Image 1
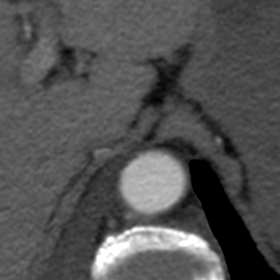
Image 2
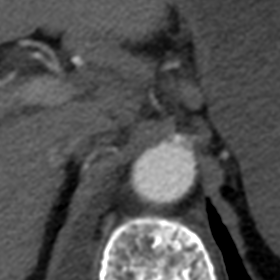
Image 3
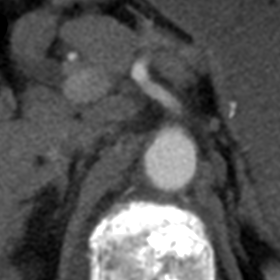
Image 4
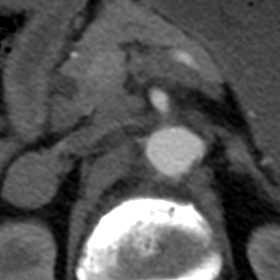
Axial CT angiogram series of the aorta from top to bottom.
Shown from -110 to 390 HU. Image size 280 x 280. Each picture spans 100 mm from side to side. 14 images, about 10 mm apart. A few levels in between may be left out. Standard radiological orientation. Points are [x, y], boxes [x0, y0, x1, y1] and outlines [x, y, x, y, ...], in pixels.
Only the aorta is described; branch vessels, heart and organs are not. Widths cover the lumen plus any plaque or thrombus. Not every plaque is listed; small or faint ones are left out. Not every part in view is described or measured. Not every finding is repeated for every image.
Image 3. Aorta outline [162, 133, 180, 133, 194, 150, 192, 176, 177, 189, 160, 187, 147, 172, 147, 152]: not aneurysmal, dissected or narrowed, 21 x 17 mm.
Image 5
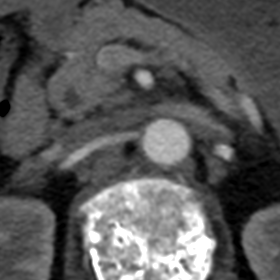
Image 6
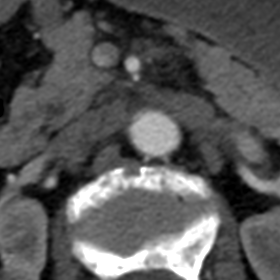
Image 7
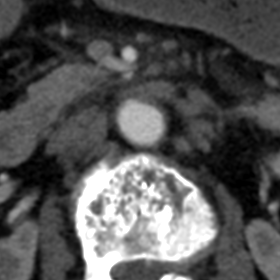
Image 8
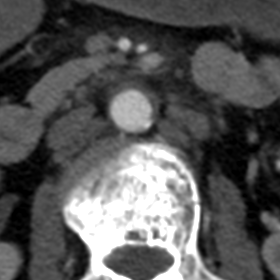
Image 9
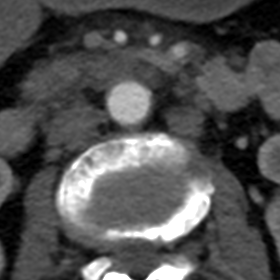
Image 6. Abdominal aorta outline [145, 113, 166, 117, 176, 127, 176, 143, 170, 149, 151, 153, 143, 151, 133, 141, 133, 125]: no aneurysm, dissection or stenosis, measuring 16 by 14 mm.
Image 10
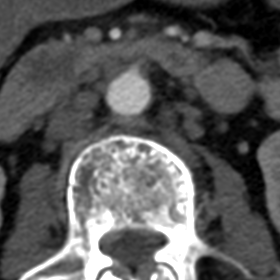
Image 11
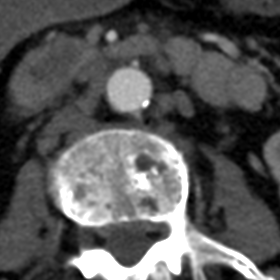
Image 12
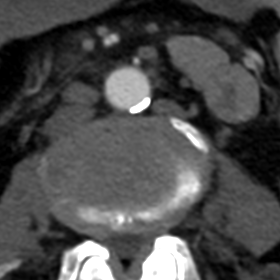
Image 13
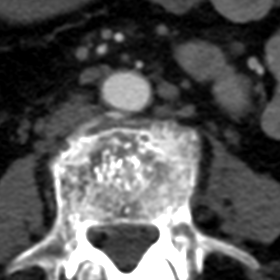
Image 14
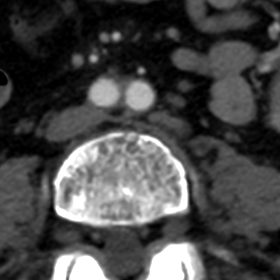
Image 10. Abdominal aorta outline [125, 73, 135, 73, 147, 87, 146, 103, 138, 112, 130, 114, 119, 112, 109, 102, 111, 85]: no aneurysm, dissection or stenosis, 15 x 14 mm.
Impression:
No aneurysm, dissection or stenosis on these images. Atherosclerosis, with calcified plaque and non-calcified plaque or thrombus.